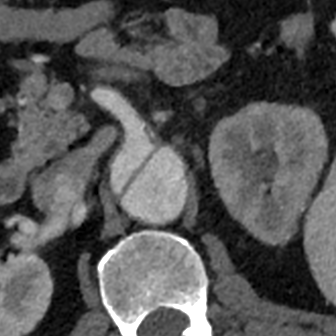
Axial CT angiography image of the abdomen.
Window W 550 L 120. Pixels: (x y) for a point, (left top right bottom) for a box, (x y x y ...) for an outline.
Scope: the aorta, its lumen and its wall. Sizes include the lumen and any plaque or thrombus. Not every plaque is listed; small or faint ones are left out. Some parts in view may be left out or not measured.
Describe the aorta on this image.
[{"segment": "abdominal aorta", "location": "(110 111 189 224)", "finding": "dissection", "true lumen": "(135 149), along the right anterior wall, near 220 HU", "false lumen": "outline (166 145 184 164 184 176 189 184 182 209 172 220 154 224 139 220 138 216 131 216 122 207 120 199 135 178 133 174 151 158 158 147), along the left posterior wall, about 200 HU"}]